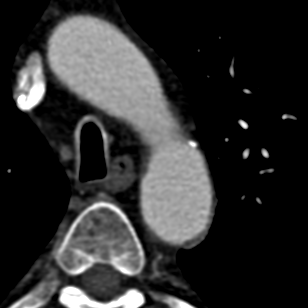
Transverse CT angiography image through the upper chest.
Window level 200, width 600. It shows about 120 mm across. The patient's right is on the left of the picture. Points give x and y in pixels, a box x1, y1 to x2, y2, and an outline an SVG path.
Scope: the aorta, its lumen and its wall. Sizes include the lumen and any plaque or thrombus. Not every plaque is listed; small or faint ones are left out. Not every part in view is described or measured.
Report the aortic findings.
Aortic arch: outline M72 17L106 22L146 59L175 133L196 145L210 186L206 232L196 242L164 240L145 221L142 179L154 148L144 133L127 118L83 97L51 68L49 40Z
- finding: not aneurysmal, dissected or narrowed
- size: cut lengthwise, about 28 mm wide
- wall calcification: (x=192, y=144)